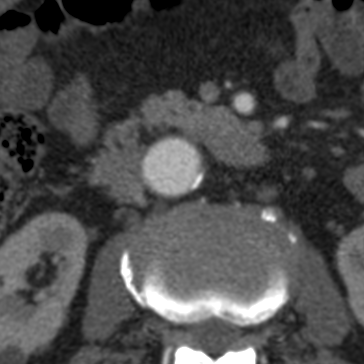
Transverse CT angiography image through the abdomen.
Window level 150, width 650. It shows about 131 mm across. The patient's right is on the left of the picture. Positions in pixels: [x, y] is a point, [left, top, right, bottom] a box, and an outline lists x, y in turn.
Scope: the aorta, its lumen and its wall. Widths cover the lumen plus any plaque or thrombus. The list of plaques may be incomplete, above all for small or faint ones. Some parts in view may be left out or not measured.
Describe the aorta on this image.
Abdominal aorta [144, 139, 206, 197]: single lumen, without aneurysm or stenosis, about 22 mm across. Non-calcified plaque or thrombus: [202, 167], on the left side. Calcified plaque: [198, 179], on the left posterior side.